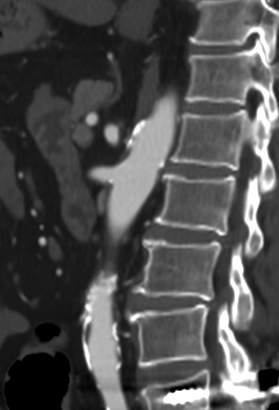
Sagittal CT angiogram reformat of the abdominal aorta.
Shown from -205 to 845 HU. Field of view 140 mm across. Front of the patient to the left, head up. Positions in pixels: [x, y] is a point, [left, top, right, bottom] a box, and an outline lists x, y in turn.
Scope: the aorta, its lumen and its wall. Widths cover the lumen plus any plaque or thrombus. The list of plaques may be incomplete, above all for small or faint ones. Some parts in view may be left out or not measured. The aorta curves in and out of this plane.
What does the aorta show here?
Abdominal aorta outline [164, 97, 173, 97, 175, 102, 172, 144, 166, 158, 157, 161, 156, 166, 161, 169, 154, 175, 155, 182, 146, 199, 126, 228, 113, 236, 107, 213, 110, 182, 116, 176, 112, 171, 128, 156, 130, 150, 127, 148, 136, 143, 136, 138, 149, 124, 157, 102]: no aneurysm, dissection or stenosis, greatest width here about 20 mm.
Abdominal aorta [89, 286, 119, 389]: no aneurysm, dissection or stenosis, up to about 12 mm wide on this picture.